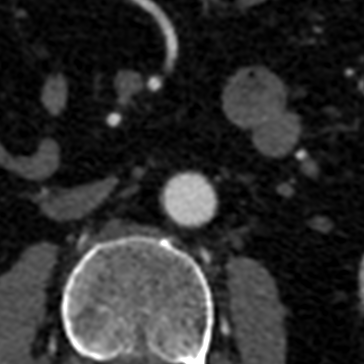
Axial CT angiography image of the abdomen.
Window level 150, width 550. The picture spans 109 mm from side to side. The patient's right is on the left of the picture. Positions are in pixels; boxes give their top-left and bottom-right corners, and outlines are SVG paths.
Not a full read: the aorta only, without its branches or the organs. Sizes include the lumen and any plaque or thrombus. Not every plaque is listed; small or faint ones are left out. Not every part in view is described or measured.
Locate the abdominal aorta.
Outline M181 174H197L213 192V213L197 224L174 220L165 208V188Z.
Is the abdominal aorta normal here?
Not aneurysmal, dissected or narrowed.
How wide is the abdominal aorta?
Measuring 16 by 15 mm.
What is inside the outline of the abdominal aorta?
Patent lumen: near 270 HU.